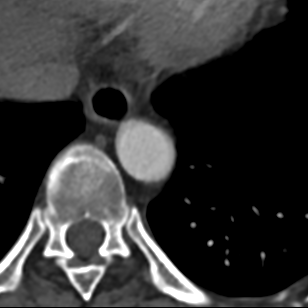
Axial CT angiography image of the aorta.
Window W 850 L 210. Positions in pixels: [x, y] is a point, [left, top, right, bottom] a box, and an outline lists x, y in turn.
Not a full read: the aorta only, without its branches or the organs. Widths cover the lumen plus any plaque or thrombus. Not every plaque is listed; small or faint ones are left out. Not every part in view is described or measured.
Findings:
Aorta [118, 124, 169, 177]: not aneurysmal, dissected or narrowed.
Impression:
No aneurysm, dissection or stenosis here.